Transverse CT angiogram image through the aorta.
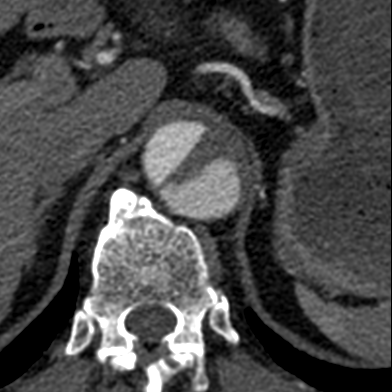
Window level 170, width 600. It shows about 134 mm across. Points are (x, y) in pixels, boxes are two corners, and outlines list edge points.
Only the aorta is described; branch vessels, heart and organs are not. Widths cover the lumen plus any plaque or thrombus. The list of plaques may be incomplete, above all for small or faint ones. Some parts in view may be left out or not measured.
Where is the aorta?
(144, 120)-(246, 217).
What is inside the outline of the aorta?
True lumen: (168, 148), along the right anterior wall, near 280 HU. False lumen: (209, 194), along the posterior wall, about 230 HU. Non-calcified plaque or thrombus: (217, 144), on the left anterior side, near 50 HU.
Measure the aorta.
37 x 32 mm.
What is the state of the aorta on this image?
Dissected, with a true and a false lumen.